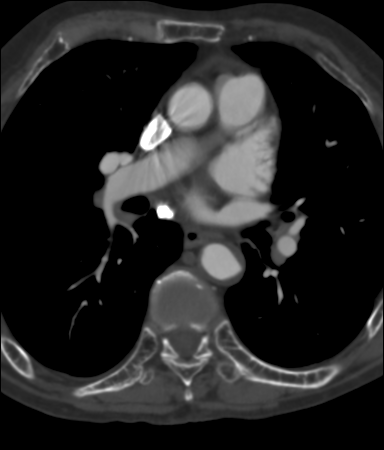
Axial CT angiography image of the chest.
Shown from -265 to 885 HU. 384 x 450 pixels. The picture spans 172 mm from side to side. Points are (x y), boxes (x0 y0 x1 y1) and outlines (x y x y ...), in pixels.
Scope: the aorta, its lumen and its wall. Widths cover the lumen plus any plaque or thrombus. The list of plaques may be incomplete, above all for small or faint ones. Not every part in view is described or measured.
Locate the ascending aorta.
Outline (188 84 198 84 210 94 212 110 200 126 179 128 170 119 168 107 173 94).
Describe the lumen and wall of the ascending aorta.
Contrast-filled lumen: near 490 HU.
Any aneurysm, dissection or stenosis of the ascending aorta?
Not aneurysmal, dissected or narrowed.
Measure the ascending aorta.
Measuring 21 by 19 mm.
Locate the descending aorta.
Outline (212 243 230 243 240 250 243 269 236 281 212 281 198 269 198 260 203 249).
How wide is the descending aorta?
21 x 18 mm.
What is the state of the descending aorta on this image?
Single lumen, without aneurysm or stenosis.
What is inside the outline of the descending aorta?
Contrast-filled lumen: (219 261), about 480 HU. Non-calcified wall material: (236 251), along the left anterior wall.